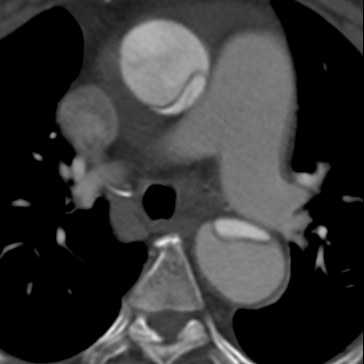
Transverse CT angiography image through the chest.
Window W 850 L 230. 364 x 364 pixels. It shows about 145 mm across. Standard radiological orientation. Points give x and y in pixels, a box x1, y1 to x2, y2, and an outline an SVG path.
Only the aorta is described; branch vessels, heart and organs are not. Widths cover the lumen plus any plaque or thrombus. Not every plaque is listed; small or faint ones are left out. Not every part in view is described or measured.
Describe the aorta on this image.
Ascending aorta: x1=119 y1=20 x2=209 y2=113
- finding: dissection, with two lumens
- size: about 37 mm across
- true lumen: outline M205 74V89L188 108L178 113L158 112L168 107L170 101Z, along the left posterior wall, near 340 HU
- false lumen: (x=160, y=59), near 310 HU
Descending aorta: x1=196 y1=218 x2=284 y2=303
- finding: dissection
- size: measuring 39 by 30 mm
- true lumen: outline M218 218H237L253 223L271 237L262 241L247 237H239L237 241L225 239L208 226Z, on the anterior side
- false lumen: (x=245, y=271), about 230 HU
The ascending aorta is involved: Stanford type A.